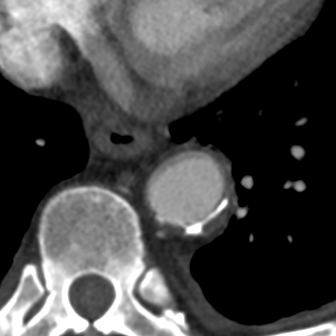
Axial CT angiogram image of the chest.
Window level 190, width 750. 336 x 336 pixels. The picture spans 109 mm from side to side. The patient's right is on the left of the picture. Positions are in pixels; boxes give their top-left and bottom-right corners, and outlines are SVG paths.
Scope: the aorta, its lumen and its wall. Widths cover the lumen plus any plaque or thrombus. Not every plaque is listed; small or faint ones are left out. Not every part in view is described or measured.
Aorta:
Descending aorta outline M181 146L210 153L226 171L232 188L226 217L213 230L197 236L176 234L162 226L153 217L145 195L151 165L163 153Z: non-enhancing thickening of the wall, about 29 mm across. Patent lumen: (x=187, y=191), taking 60% of the vessel's area, near 270 HU. Wall thickening: outline M181 146L200 148L204 156L184 158L156 177L147 178L151 165L163 153Z, on the right anterior side; (x=177, y=229), on the posterior side; (x=227, y=191), on the left side. Wall calcification: (x=195, y=228), along the left posterior wall.
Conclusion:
Non-enhancing wall thickening of the descending aorta. Calcified plaque.